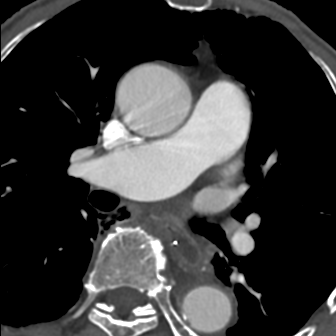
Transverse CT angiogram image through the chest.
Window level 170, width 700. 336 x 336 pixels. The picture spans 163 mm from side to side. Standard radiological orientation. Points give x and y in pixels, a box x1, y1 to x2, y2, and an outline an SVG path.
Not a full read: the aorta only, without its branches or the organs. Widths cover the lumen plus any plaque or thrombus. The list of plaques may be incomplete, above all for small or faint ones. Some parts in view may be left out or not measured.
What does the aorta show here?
Proximal ascending aorta x1=117 y1=65 x2=192 y2=135: borderline in width, below aneurysm size; no dissection or stenosis, measuring 37 by 34 mm.
Descending thoracic aorta x1=181 y1=278 x2=236 y2=334: no aneurysm, dissection or stenosis, partly outside the picture. Patent lumen: outline M204 287L221 292L229 303L228 320L220 328L211 331L193 327L183 308L186 296L195 289Z, near 270 HU. Non-calcified plaque or thrombus: outline M205 278L221 281L232 291L236 302L232 320L229 319V299L221 291L207 286L188 290L194 282Z, on the left anterior side. Wall calcification: (x=185, y=317), on the right posterior side.